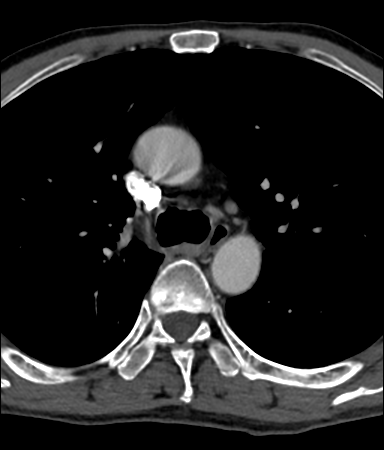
Transverse CT angiogram image through the chest.
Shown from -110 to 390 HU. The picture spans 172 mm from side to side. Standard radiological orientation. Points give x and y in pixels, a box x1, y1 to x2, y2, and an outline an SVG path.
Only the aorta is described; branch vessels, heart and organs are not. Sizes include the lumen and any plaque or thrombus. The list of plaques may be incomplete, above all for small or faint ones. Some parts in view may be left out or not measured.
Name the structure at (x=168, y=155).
Contrast-filled lumen of the ascending aorta.
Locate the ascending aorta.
Outline M156 128L179 129L190 137L197 147L198 170L185 182H155L137 163L135 150L138 141L148 131Z.
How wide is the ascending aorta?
Measuring 29 by 25 mm.
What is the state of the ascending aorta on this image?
Not aneurysmal, dissected or narrowed.
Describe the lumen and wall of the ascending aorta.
Contrast-filled lumen: about 180 HU.
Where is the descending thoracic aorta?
Outline M237 236L249 237L257 245L258 269L255 278L245 290L225 291L213 279L212 264L219 248Z.
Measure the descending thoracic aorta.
About 20 mm wide, cut at a slant.
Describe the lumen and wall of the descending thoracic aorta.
Contrast-filled lumen: near 200 HU.
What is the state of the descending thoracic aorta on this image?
Single lumen, without aneurysm or stenosis.